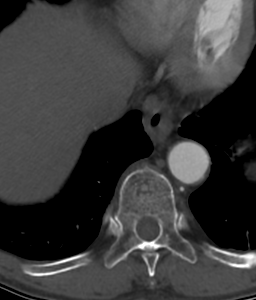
Transverse CT angiogram image through the aorta.
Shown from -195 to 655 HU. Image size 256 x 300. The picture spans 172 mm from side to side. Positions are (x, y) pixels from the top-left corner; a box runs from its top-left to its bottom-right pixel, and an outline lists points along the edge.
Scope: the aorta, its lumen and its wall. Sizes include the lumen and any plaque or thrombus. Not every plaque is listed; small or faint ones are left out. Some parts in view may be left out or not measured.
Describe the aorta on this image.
Aorta (168, 141)-(209, 183): no aneurysm, dissection or stenosis, diameter about 28 mm. Patent lumen: near 340 HU.